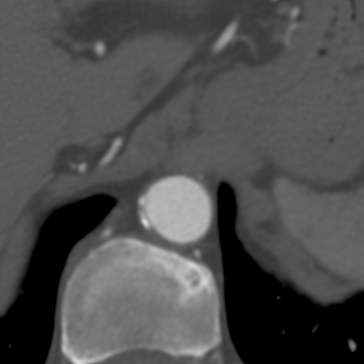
Transverse CT angiogram image through the aorta.
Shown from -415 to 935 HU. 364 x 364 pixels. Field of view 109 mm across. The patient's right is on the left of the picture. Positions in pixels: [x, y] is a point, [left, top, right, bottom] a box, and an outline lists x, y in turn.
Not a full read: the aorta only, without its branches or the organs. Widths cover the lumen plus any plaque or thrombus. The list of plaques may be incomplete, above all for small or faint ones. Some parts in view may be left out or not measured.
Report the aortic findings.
Aorta: [139, 176, 211, 245]
- finding: no aneurysm, dissection or stenosis
- size: about 22 mm across
- contrast-filled lumen: about 520 HU
- wall calcification: [145, 222], on the right side